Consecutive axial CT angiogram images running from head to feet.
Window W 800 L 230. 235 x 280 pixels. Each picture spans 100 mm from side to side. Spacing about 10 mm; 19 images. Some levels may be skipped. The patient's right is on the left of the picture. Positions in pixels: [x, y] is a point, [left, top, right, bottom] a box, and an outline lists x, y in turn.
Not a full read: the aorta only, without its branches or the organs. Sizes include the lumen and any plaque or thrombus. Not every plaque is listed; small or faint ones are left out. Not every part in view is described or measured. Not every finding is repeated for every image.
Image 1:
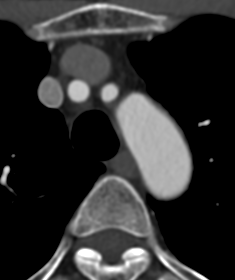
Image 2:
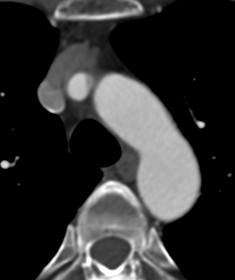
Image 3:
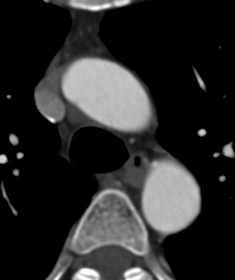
Image 2. Aortic arch outline [76, 72, 89, 74, 95, 82, 106, 74, 120, 74, 136, 80, 145, 86, 166, 110, 171, 122, 190, 147, 199, 173, 198, 195, 180, 216, 174, 219, 159, 219, 145, 205, 137, 187, 139, 153, 103, 122, 90, 95, 82, 100, 75, 100, 68, 95, 66, 84]: single lumen, without aneurysm or stenosis, cut lengthwise, about 26 mm wide.
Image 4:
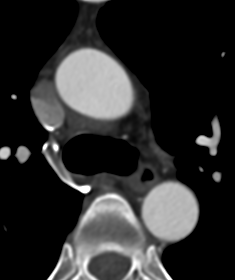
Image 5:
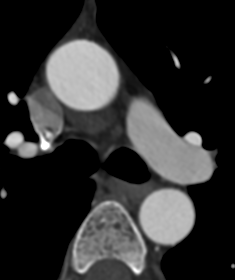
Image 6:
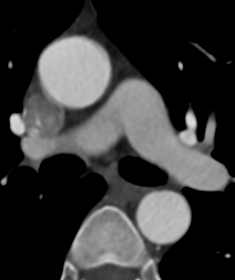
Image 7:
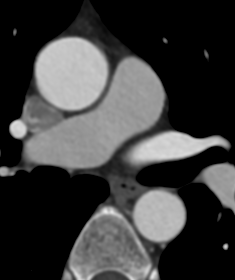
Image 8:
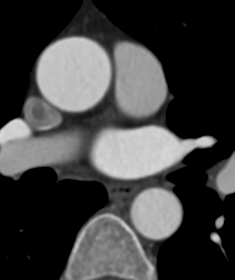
Image 4. Ascending aorta [55, 49, 131, 120]: single lumen, without aneurysm or stenosis, short axis about 27 mm (oblique cut). Descending thoracic aorta [142, 183, 198, 240]: no aneurysm, dissection or stenosis, about 25 mm across.
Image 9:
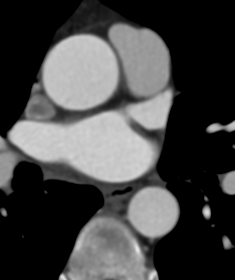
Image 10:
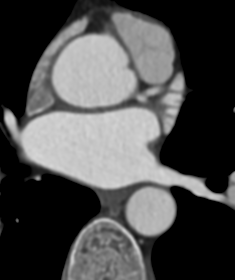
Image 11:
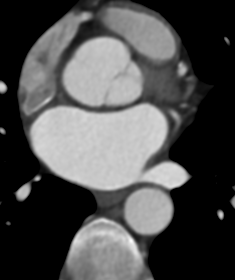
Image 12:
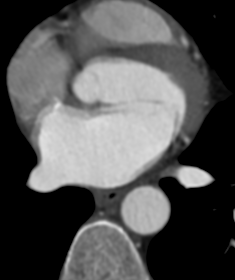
Image 9. Proximal ascending aorta [43, 35, 117, 109]: not aneurysmal, dissected or narrowed, measuring 33 by 31 mm. Descending thoracic aorta [128, 187, 177, 237]: not aneurysmal, dissected or narrowed, about 22 mm across.
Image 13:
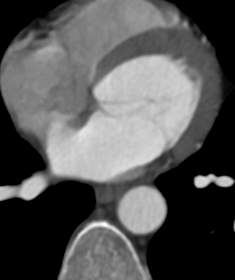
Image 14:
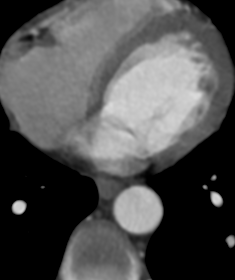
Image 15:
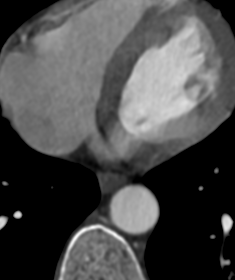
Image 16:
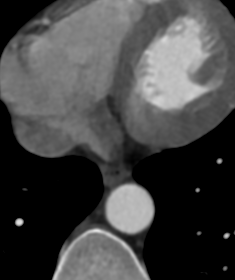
Image 13. Descending thoracic aorta [118, 186, 166, 233]: no aneurysm, dissection or stenosis, 21 x 20 mm.
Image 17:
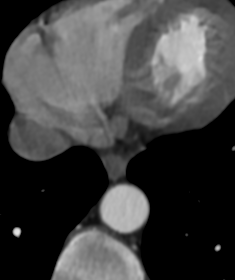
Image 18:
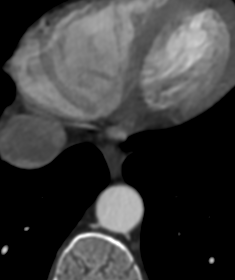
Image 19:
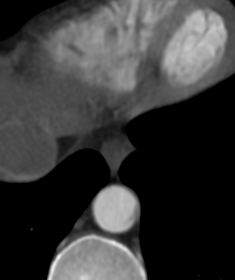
Image 19. Descending thoracic aorta [93, 186, 138, 232]: single lumen, without aneurysm or stenosis, measuring 20 by 19 mm.
Impression:
No aneurysm, dissection or stenosis on these images.